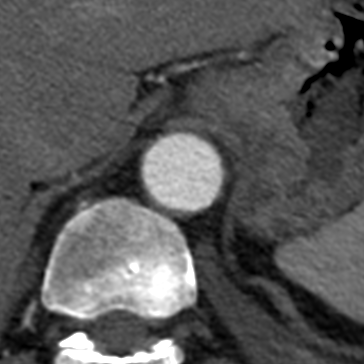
Transverse CT angiography image through the aorta.
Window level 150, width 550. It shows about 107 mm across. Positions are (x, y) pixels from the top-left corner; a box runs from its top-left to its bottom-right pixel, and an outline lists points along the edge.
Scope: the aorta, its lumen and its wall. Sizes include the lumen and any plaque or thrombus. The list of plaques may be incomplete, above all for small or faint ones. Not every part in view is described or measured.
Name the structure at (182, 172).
Contrast-filled lumen of the aorta.
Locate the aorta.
(144, 136)-(220, 210).
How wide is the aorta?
About 22 mm across.
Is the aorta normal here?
No aneurysm, dissection or stenosis.
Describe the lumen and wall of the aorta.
Contrast-filled lumen: near 290 HU.